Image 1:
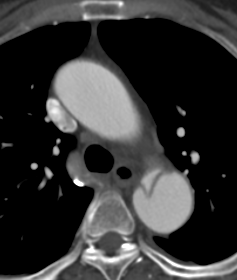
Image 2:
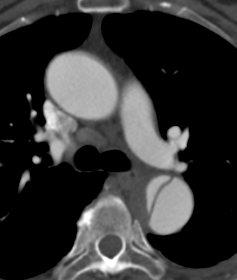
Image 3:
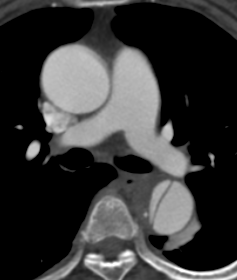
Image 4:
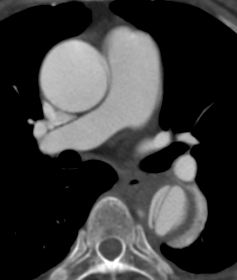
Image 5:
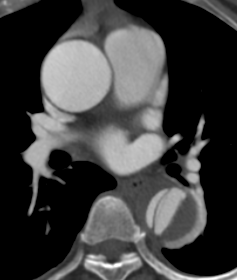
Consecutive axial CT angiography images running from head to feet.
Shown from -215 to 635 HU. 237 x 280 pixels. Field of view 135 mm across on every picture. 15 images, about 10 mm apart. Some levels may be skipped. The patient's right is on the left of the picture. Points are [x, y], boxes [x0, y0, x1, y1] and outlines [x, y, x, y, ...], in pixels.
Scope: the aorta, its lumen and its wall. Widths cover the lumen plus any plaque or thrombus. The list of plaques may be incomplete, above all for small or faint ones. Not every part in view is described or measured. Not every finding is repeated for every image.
Image 5. Proximal ascending aorta [40, 40, 109, 111]: mild dilatation, 41 x 39 mm. Descending aorta [135, 180, 195, 236]: dissection, measuring 36 by 30 mm. True lumen: [149, 216], on the right side. False lumen: [167, 201], about 350 HU. Non-calcified wall material: [145, 197], along the right anterior wall; [184, 218], on the left posterior side.
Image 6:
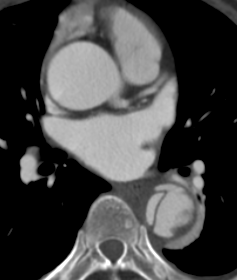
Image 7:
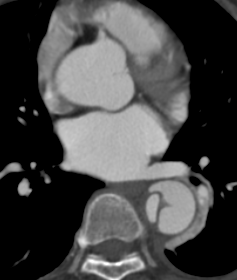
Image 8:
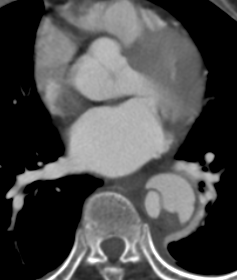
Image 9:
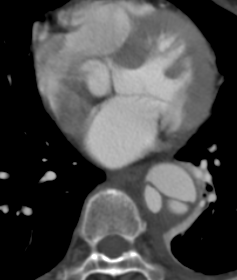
Image 8. Descending aorta [142, 175, 195, 227]: dissection, 32 x 30 mm. True lumen: [152, 205], on the right side. False lumen: [176, 194], along the left anterior wall, about 330 HU. Non-calcified wall material: [166, 221], on the posterior side.
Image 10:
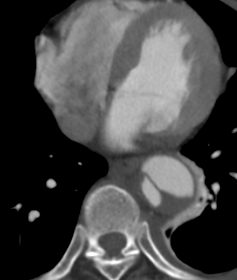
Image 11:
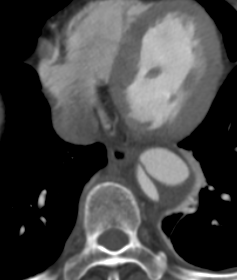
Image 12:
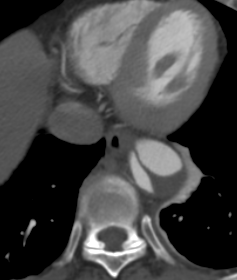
Image 10. Descending aorta [142, 156, 193, 213]: dissected, with a true and a false lumen, 35 x 28 mm. True lumen: [152, 194], on the right posterior side. False lumen: [170, 175], along the anterior wall, about 360 HU. Non-calcified wall material: [172, 204], along the posterior wall.
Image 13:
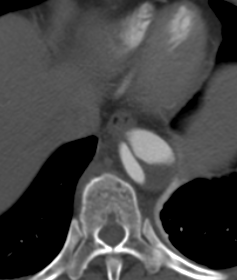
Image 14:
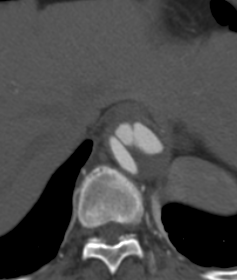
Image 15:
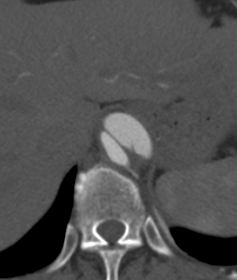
Image 13. Aorta [120, 129, 173, 194]: dissection, about 28 mm wide, cut at a slant. True lumen: [133, 168], on the right side. False lumen: [149, 147], on the anterior side, near 350 HU. Non-calcified wall material: [163, 173], on the left posterior side.
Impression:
Dissection of the descending aorta, seen from images 1 to 15, widest on image 1 (short axis about 33 mm). Mild dilatation of the proximal ascending aorta, seen from images 4 to 6. The ascending aorta is spared: Stanford type B.